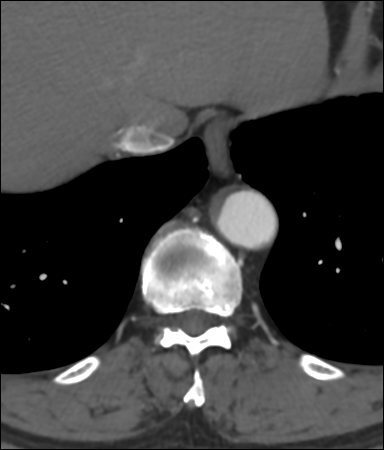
CT angiography of the chest, axial slice.
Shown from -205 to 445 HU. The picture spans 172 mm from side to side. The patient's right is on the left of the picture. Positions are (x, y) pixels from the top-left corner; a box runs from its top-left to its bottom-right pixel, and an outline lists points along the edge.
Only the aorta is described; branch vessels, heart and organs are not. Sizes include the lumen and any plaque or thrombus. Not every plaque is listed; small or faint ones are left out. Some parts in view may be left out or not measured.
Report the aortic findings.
Descending thoracic aorta (212, 185)-(275, 246): no aneurysm, dissection or stenosis, about 24 mm wide, cut at a slant. Lumen: outline (239, 192) (260, 195) (272, 209) (275, 228) (272, 236) (260, 245) (244, 246) (233, 242) (218, 223) (227, 199). Non-calcified wall material: outline (234, 185) (248, 186) (250, 191) (231, 194) (225, 200) (218, 219) (213, 221) (212, 207) (216, 197) (224, 189), on the right anterior side.